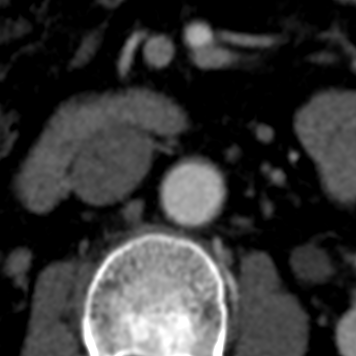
CT angiography of the abdomen, axial slice.
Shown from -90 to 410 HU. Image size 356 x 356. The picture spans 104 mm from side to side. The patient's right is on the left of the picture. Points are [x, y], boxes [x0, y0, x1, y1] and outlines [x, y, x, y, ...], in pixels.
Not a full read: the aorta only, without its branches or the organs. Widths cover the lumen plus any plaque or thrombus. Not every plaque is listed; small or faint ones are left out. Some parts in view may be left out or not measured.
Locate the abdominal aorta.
[164, 166, 219, 220].
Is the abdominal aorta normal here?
Unremarkable.
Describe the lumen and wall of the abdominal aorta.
Lumen: near 230 HU.
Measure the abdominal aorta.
Diameter about 16 mm.